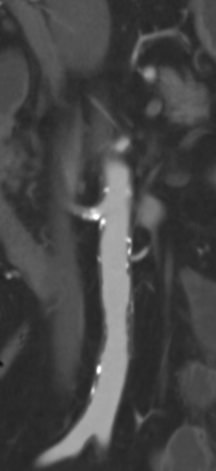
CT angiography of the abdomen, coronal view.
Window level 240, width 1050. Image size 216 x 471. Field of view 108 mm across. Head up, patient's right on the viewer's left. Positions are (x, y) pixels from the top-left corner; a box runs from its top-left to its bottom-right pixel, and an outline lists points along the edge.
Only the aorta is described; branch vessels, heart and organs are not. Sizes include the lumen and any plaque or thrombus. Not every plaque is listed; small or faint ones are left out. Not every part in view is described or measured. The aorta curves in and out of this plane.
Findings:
Abdominal aorta outline (110, 162) (126, 168) (133, 191) (127, 202) (126, 270) (132, 347) (110, 430) (72, 431) (91, 404) (104, 351) (98, 257) (103, 228) (84, 212) (100, 205): single lumen, without aneurysm or stenosis, greatest width here about 15 mm. Non-calcified plaque or thrombus: (130, 317). Wall calcification: (96, 216); (99, 369); (128, 240); (129, 251).
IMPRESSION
No aneurysm, dissection or stenosis here. Atherosclerosis, with calcified and non-calcified wall material.